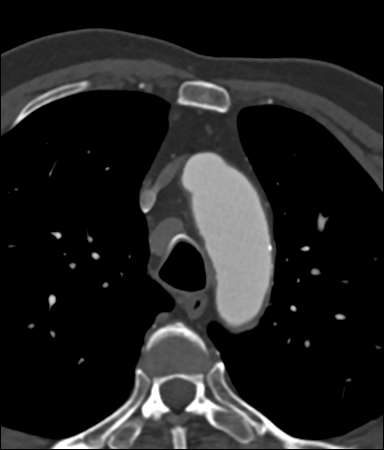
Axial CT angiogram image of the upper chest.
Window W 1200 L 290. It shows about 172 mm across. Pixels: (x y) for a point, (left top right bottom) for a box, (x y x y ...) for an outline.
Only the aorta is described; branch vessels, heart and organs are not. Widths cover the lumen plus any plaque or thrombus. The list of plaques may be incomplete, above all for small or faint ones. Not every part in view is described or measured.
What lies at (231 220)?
Patent lumen of the aortic arch.
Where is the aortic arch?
(183 153 273 323).
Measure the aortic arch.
Seen along its length, about 29 mm in width.
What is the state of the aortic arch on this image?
Not aneurysmal, dissected or narrowed.
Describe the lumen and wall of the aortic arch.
Patent lumen: near 460 HU. Calcified plaque: (269 247).